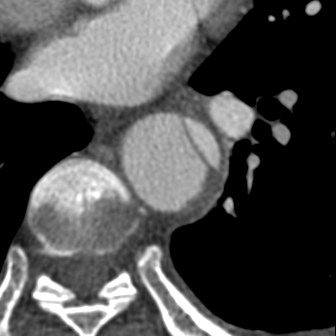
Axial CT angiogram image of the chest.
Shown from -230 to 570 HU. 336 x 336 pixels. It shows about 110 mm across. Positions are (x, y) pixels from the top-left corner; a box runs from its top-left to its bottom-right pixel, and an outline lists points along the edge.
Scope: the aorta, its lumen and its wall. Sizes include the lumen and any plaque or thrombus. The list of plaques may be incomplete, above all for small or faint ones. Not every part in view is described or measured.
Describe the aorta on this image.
Descending aorta (123, 113)-(218, 210): dissected, with a true and a false lumen, measuring 32 by 30 mm. True lumen: outline (187, 117) (201, 123) (214, 138) (218, 148) (216, 165) (207, 161) (192, 140) (186, 128), along the left anterior wall. False lumen: (168, 175), near 290 HU.